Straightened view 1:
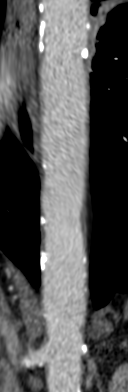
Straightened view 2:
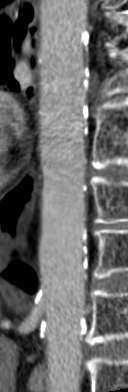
Straightened (curved planar) CT angiogram reformats of the aorta in two planes at right angles.
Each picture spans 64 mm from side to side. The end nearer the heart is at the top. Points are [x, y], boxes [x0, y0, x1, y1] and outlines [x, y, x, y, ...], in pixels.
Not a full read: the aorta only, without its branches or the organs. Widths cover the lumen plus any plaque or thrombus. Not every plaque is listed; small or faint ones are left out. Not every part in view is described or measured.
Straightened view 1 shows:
[{"segment": "aorta from the descending thoracic part to the abdominal part", "location": "outline [41, 0, 88, 0, 86, 10, 93, 30, 86, 76, 83, 227, 87, 288, 80, 335, 87, 351, 79, 361, 81, 391, 50, 391, 48, 368, 40, 354, 49, 340, 40, 262, 44, 232, 40, 221, 42, 52, 37, 45]", "finding": "single lumen, without aneurysm or stenosis", "size": "greatest width here about 26 mm", "non-calcified wall material": "[85, 66]; outline [90, 28, 93, 30, 92, 44, 88, 46, 87, 30]", "wall calcification": "[41, 7]; [41, 46]; [43, 259]; [84, 348]; [85, 54]; [87, 26]"}]
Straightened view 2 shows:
[{"segment": "aorta from the descending thoracic part to the abdominal part", "location": "outline [39, 0, 87, 0, 88, 5, 89, 146, 83, 194, 90, 201, 84, 244, 89, 256, 83, 283, 87, 328, 79, 344, 78, 391, 45, 391, 48, 339, 40, 329, 46, 314, 34, 306, 42, 284, 40, 186, 45, 179, 37, 76, 41, 67]", "finding": "single lumen, without aneurysm or stenosis", "size": "up to about 25 mm wide on this picture", "non-calcified wall material": "[38, 8]", "wall calcification": "[85, 111]; [86, 36]; [87, 73]"}]
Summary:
No aneurysm, dissection or stenosis here. Atherosclerosis, with calcified and non-calcified wall material.